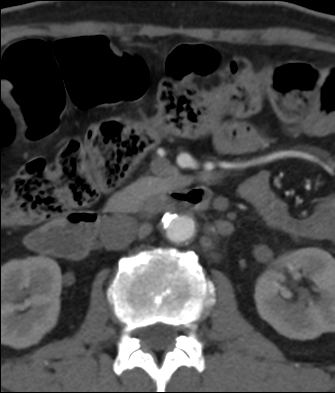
CT angiogram of the abdomen, axial slice.
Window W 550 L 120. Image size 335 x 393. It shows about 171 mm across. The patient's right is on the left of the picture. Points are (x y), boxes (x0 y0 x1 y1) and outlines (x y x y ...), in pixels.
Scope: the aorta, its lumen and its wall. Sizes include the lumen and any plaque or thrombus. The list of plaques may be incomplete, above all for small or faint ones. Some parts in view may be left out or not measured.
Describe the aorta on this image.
Abdominal aorta (162 214 193 240): no aneurysm, dissection or stenosis, about 14 mm wide, cut at a slant. Contrast-filled lumen: (181 229), near 240 HU. Wall calcification: (168 218), along the right anterior wall.